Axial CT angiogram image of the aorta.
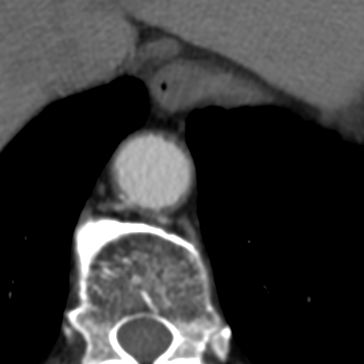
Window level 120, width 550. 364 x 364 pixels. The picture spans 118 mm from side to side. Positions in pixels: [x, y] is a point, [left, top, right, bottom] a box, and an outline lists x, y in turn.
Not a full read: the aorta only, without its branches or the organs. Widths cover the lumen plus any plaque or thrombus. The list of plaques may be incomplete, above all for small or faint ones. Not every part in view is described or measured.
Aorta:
Aorta [117, 137, 188, 206]: no aneurysm, dissection or stenosis, about 24 mm across.
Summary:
No aneurysm, dissection or stenosis here.